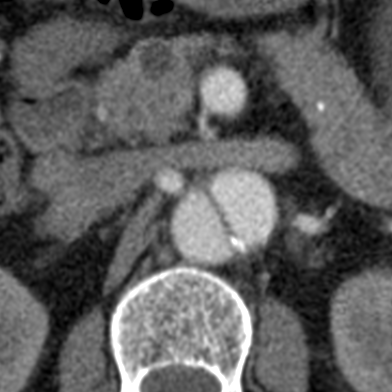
Axial CT angiogram image of the abdomen.
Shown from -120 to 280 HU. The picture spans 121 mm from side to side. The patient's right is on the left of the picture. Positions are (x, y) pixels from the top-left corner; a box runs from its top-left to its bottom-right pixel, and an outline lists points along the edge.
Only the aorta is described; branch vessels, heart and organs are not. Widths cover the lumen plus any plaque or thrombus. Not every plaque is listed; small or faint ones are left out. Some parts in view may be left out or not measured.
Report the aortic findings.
Abdominal aorta outline (222, 171) (242, 171) (273, 196) (275, 218) (271, 235) (244, 253) (233, 253) (220, 262) (192, 262) (178, 248) (174, 217) (192, 193) (207, 191) (213, 178): dissection, with two lumens, 34 x 25 mm. True lumen: (245, 204), along the left anterior wall. False lumen: outline (192, 193) (203, 193) (208, 198) (225, 228) (225, 239) (232, 244) (230, 255) (220, 262) (205, 259) (199, 262) (194, 257) (190, 260) (178, 248) (174, 217), along the right posterior wall, about 170 HU.